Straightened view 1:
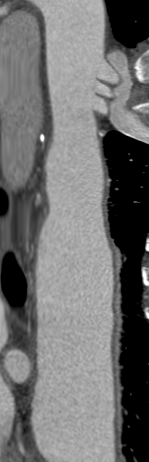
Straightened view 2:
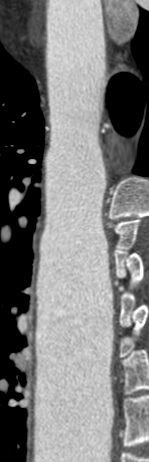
Straightened (curved planar) CT angiogram reformats of the aorta in two planes at right angles.
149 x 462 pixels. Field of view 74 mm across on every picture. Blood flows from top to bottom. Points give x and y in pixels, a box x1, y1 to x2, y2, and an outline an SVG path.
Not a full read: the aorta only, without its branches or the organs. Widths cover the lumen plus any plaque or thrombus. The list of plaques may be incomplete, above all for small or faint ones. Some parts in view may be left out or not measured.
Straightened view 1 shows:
Aorta from the ascending part to the arch outline M30 0H102V54L110 67L103 78L104 87L100 94L106 112L95 109L92 115L103 177L99 216L47 218L50 199L46 160L54 138V117L45 18L42 10Z: no aneurysm, dissection or stenosis, up to about 29 mm wide on this picture.
Descending thoracic aorta outline M89 215H102L112 261L109 347L114 461H34L32 404L39 369L36 271L40 235L48 218Z: aneurysmal, up to about 40 mm wide on this picture. Non-calcified plaque or thrombus: (x=38, y=456).
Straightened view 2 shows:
Aorta from the ascending part to the arch outline M49 0H100L105 70L101 114L96 134L105 175V188L100 210L102 227L77 218L46 201L45 160L51 141L46 57Z: not aneurysmal, dissected or narrowed, greatest width here about 30 mm.
Descending thoracic aorta outline M46 202L77 219L101 227L106 241L113 310L111 318L113 339L109 366L115 420L112 444L113 461H35L38 306L36 285L40 267V244L46 224Z: aneurysm, up to about 39 mm wide on this picture.
IMPRESSION
Aneurysm of the descending thoracic aorta. Non-calcified plaque or thrombus.